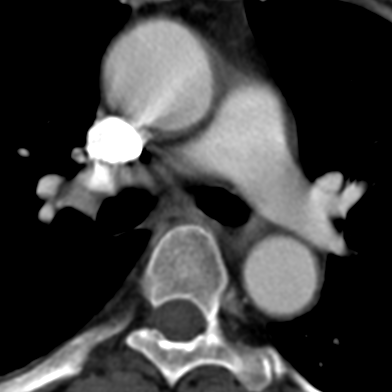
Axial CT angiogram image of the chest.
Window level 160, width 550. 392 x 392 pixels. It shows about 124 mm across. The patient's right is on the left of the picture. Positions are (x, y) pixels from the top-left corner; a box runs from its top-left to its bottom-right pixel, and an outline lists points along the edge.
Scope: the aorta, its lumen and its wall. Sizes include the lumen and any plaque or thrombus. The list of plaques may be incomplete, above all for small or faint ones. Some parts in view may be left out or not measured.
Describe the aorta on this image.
Ascending aorta (105, 22)-(212, 130): borderline calibre; not dissected or narrowed, about 35 mm across. Contrast-filled lumen: about 270 HU.
Descending aorta (245, 237)-(315, 312): not aneurysmal, dissected or narrowed, 25 x 22 mm.